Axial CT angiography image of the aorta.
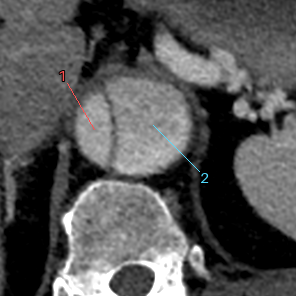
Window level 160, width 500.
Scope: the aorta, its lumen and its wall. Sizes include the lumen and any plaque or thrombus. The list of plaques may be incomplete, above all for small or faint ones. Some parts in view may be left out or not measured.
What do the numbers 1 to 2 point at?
1. True lumen of the aorta.
2. False lumen of the aorta.
Dissection of the aorta.